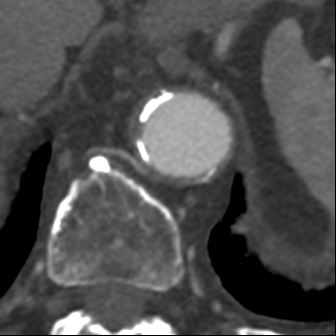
Axial CT angiogram image of the aorta.
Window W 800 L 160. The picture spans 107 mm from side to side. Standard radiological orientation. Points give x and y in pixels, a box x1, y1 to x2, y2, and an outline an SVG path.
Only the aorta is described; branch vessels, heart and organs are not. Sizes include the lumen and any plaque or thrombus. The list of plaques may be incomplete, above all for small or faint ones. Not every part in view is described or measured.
Aorta:
Aorta x1=135 y1=93 x2=228 y2=180: mild dilatation, about 29 mm across. Calcified plaque: (x=141, y=148), on the right side; (x=152, y=104), along the right anterior wall.
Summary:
Mild dilatation of the aorta. Atherosclerosis, with calcified plaque.